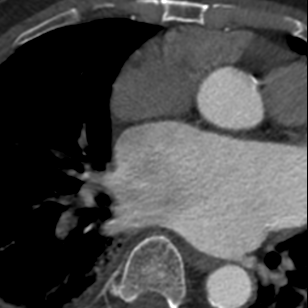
CT angiography of the chest, axial slice.
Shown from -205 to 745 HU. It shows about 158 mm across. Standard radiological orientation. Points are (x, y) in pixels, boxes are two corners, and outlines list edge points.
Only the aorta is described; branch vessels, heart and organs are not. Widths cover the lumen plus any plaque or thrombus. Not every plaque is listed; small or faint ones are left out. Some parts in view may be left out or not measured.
FINDINGS
Proximal ascending aorta (197, 67)-(263, 129): single lumen, without aneurysm or stenosis, about 31 mm wide, cut at a slant.
Descending aorta (206, 265)-(252, 307): no aneurysm, dissection or stenosis, partly outside the picture. Calcified plaque: (220, 307), on the right posterior side.
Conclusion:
No aneurysm, dissection or stenosis here. Atherosclerosis, with calcified plaque.